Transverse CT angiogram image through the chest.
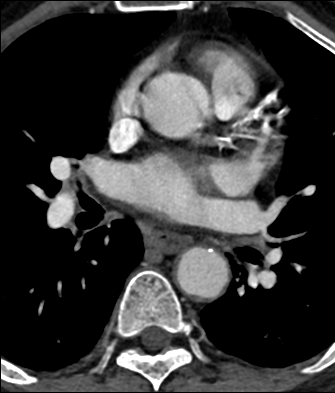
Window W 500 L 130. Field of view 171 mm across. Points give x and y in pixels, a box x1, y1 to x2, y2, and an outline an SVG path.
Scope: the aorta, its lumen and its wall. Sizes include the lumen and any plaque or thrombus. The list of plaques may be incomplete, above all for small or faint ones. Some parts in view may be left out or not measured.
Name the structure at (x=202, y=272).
Contrast-filled lumen of the descending thoracic aorta.
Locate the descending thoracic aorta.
x1=178 y1=249 x2=226 y2=296.
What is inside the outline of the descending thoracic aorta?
Contrast-filled lumen: near 210 HU. Calcified plaque: (x=210, y=250), on the anterior side.
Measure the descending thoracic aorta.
Diameter about 25 mm.
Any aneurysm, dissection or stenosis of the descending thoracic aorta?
No aneurysm, dissection or stenosis.